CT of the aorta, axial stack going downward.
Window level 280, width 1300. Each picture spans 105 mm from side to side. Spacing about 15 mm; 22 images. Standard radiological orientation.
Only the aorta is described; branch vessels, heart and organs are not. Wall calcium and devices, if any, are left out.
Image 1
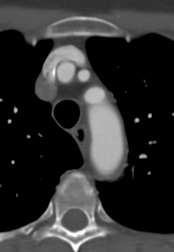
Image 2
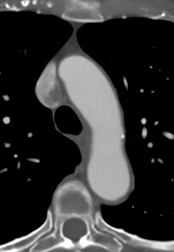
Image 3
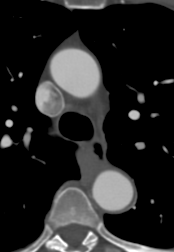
Images 1 to 3: ascending aorta, aortic arch and descending aorta.
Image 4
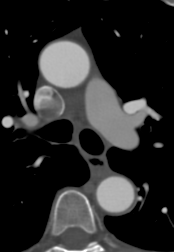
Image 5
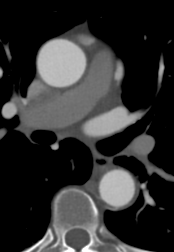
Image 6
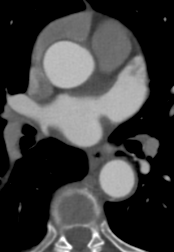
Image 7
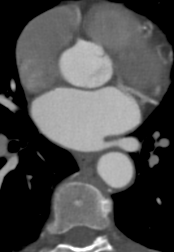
Images 4 to 7: ascending aorta and descending aorta.
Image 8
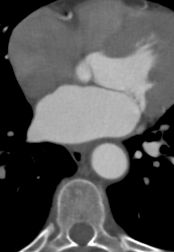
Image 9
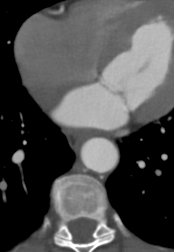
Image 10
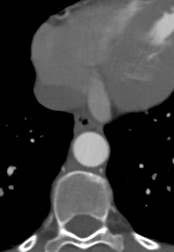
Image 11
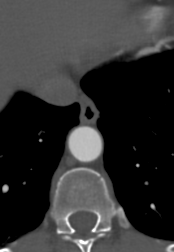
Images 8-11 pass through the proximal ascending aorta and descending aorta.
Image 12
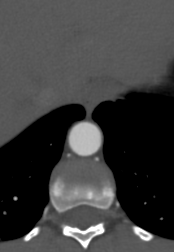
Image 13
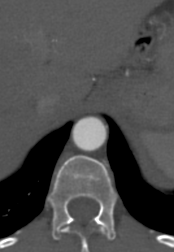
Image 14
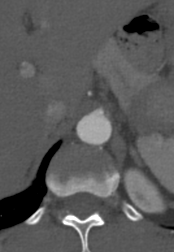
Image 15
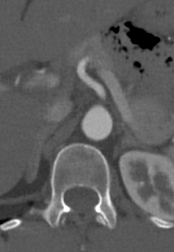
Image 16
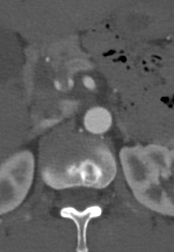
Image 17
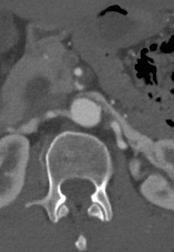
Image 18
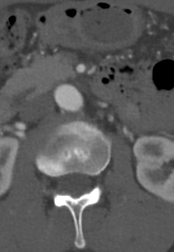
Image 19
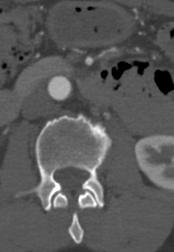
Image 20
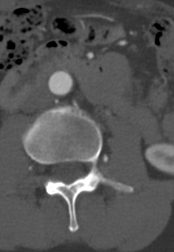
Images 16-20 pass through the abdominal aorta.
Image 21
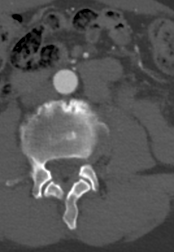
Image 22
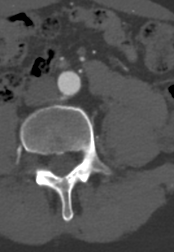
Images 21-22 pass through the abdominal aorta.
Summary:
Contrast-enhanced, arterial phase. The aortic blood measures about 540 HU. Aorta of a patient over 70, with age-related change at most.